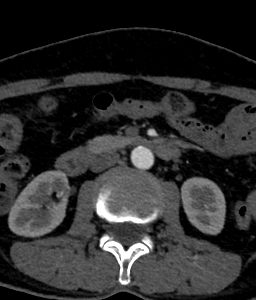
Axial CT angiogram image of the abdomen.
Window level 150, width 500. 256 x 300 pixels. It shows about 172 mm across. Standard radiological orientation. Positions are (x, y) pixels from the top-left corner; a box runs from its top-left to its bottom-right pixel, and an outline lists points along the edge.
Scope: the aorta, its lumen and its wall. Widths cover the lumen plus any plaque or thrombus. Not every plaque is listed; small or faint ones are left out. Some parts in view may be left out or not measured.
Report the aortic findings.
Abdominal aorta (132, 146)-(152, 168): no aneurysm, dissection or stenosis, 16 x 14 mm. Contrast-filled lumen: near 260 HU.